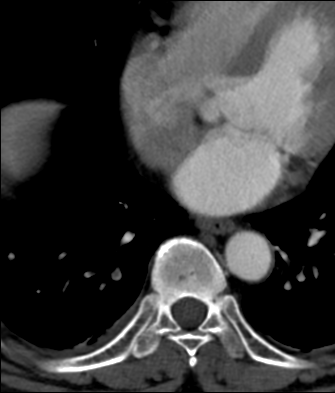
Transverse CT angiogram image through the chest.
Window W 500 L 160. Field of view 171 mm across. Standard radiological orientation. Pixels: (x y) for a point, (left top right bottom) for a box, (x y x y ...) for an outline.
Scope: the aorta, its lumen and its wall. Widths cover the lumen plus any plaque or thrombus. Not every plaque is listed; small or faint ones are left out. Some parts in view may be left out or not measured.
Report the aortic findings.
Descending thoracic aorta: outline (241 233 255 234 262 238 268 247 268 266 257 278 243 277 228 265 229 243)
- finding: no aneurysm, dissection or stenosis
- size: diameter about 23 mm